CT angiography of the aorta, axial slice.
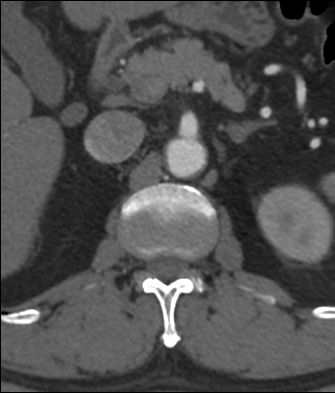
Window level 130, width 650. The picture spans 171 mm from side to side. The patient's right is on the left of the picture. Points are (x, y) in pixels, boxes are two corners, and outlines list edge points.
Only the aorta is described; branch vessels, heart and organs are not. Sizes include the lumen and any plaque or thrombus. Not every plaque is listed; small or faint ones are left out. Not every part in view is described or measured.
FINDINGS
Aorta (168, 134)-(207, 176): not aneurysmal, dissected or narrowed, about 21 mm across.
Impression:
No aneurysm, dissection or stenosis here.